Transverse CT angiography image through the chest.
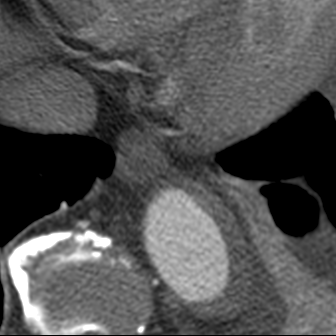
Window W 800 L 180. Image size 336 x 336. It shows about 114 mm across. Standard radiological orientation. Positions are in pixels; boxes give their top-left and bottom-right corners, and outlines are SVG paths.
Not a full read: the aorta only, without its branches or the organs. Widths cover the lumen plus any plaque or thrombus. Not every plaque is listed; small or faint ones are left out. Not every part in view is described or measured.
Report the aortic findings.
Descending aorta: x1=145 y1=181 x2=247 y2=317
- finding: dissection, with two lumens
- size: about 31 mm wide, cut at a slant
- true lumen: outline M168 189L183 191L191 197L214 222L224 242L228 260L226 285L212 299L189 301L181 297L161 277L147 251V210L155 198Z, along the right wall
- false lumen: outline M168 181H191L209 191L228 210L241 235L247 255V293L241 305L225 317H201L174 300L179 296L189 302H198L218 296L229 279V260L215 222L183 190L166 188Z, along the left wall, about 70 HU